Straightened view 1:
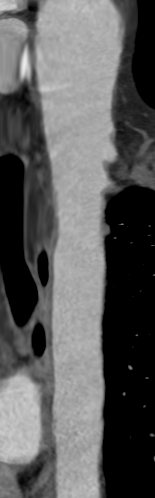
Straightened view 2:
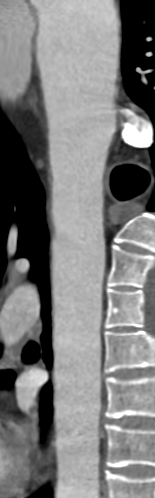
Straightened (curved planar) CT angiography reformats of the aorta in two planes at right angles.
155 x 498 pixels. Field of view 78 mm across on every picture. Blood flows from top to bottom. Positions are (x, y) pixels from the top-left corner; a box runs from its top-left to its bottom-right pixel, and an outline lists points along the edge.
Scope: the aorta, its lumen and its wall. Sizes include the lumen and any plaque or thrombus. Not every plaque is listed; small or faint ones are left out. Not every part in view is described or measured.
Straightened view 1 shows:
Aorta from the ascending part to the descending thoracic part (36, 0)-(120, 497): wider than usual in the ascending part, greatest width here about 41 mm.
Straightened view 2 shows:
Aorta from the ascending part to the descending thoracic part (31, 0)-(118, 497): mild dilatation in the ascending part, greatest width here about 40 mm.
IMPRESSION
Mild dilatation of the ascending aorta.